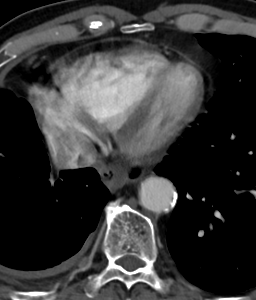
Transverse CT angiogram image through the chest.
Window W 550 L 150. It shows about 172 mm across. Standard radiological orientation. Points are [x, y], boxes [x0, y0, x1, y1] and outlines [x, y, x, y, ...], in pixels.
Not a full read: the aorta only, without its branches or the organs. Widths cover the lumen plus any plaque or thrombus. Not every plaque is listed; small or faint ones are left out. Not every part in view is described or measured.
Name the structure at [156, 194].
Contrast-filled lumen of the descending aorta.
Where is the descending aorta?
[139, 177, 176, 214].
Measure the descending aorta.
27 x 25 mm.
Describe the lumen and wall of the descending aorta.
Contrast-filled lumen: near 230 HU. Wall calcification: [175, 196], on the left side.
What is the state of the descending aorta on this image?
Single lumen, without aneurysm or stenosis.